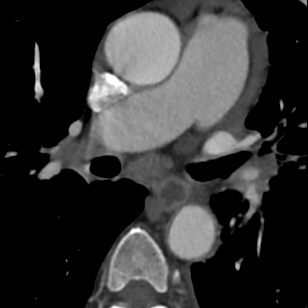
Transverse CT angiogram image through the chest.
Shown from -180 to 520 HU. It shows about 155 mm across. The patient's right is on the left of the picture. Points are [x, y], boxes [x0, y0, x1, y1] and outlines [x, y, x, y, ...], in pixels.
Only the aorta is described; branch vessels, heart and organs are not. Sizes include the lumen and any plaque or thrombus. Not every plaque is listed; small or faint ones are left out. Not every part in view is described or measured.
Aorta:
Ascending aorta [106, 13, 179, 84]: slightly wide (borderline), with no dissection or stenosis, diameter about 37 mm.
Descending aorta [168, 206, 214, 257]: no aneurysm, dissection or stenosis, 27 x 23 mm.
Impression:
Borderline calibre of the ascending aorta.